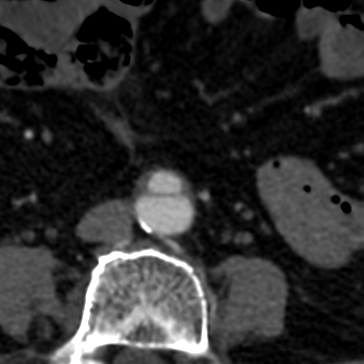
Transverse CT angiography image through the abdomen.
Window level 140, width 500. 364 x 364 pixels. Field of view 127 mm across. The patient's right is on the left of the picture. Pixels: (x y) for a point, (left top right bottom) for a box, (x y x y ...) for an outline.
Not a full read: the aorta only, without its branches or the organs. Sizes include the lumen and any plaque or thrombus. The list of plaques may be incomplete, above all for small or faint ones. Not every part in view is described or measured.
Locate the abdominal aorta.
Outline (154 168 174 170 189 189 191 219 180 232 146 232 137 221 137 185).
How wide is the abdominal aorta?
Measuring 24 by 19 mm.
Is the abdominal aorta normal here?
Dissection, with two lumens.
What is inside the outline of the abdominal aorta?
True lumen: (169 213), on the posterior side. False lumen: (162 182), on the anterior side, about 210 HU. Non-calcified wall material: (142 188), on the right anterior side; (185 190), on the left anterior side. Calcified plaque: (147 229), along the right posterior wall.